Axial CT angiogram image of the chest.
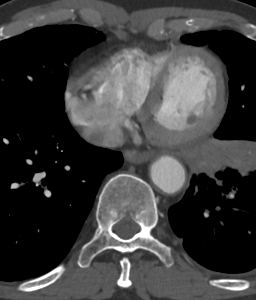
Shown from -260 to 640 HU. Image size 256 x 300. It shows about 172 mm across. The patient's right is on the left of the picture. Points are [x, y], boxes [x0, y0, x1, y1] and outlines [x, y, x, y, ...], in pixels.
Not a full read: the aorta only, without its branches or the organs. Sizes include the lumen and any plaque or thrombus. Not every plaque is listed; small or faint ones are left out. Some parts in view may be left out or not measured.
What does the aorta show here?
Descending thoracic aorta: outline [162, 156, 168, 156, 175, 159, 184, 171, 183, 186, 176, 193, 162, 193, 153, 185, 150, 176, 150, 168, 153, 162]
- finding: not aneurysmal, dissected or narrowed
- size: measuring 27 by 23 mm